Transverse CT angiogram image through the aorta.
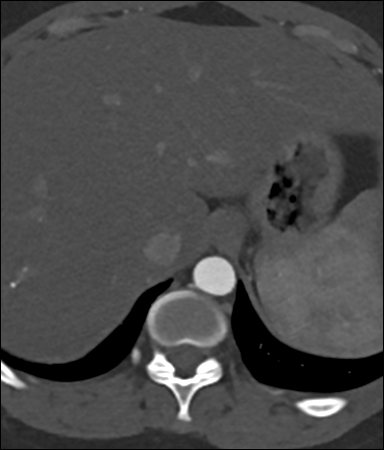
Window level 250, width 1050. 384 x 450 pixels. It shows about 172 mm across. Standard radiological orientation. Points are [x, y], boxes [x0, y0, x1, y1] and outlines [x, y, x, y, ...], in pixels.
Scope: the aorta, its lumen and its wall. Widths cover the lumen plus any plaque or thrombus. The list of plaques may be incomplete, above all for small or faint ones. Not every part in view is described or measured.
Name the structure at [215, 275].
Lumen of the aorta.
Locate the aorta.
[195, 258, 233, 293].
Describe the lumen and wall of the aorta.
Lumen: about 510 HU.
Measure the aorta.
Measuring 18 by 16 mm.
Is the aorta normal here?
Normal.